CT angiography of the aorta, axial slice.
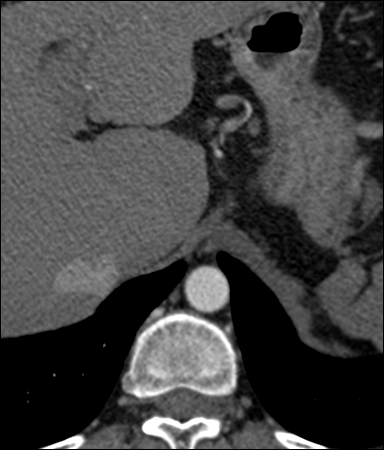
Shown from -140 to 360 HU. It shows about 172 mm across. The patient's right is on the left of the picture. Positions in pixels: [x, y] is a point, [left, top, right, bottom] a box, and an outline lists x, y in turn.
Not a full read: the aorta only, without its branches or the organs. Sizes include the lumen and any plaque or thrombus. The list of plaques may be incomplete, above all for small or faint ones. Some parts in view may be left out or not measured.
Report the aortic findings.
[{"segment": "aorta", "location": "[186, 267, 227, 309]", "finding": "unremarkable", "size": "about 19 mm across", "lumen": "about 210 HU"}]